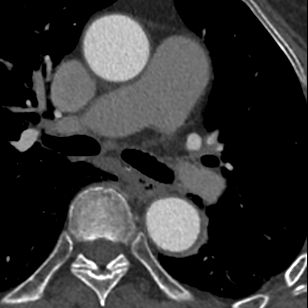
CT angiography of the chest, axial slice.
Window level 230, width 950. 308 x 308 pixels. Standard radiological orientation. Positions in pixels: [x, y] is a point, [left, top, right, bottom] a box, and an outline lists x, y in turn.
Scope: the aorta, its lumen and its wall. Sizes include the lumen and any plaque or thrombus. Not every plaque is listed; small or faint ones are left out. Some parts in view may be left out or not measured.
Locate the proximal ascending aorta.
[84, 14, 148, 80].
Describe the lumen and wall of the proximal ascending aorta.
Patent lumen: about 470 HU.
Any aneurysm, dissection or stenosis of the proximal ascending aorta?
Single lumen, without aneurysm or stenosis.
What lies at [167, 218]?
Patent lumen of the descending thoracic aorta.
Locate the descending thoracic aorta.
[144, 195, 206, 255].
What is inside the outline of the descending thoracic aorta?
Patent lumen: [167, 218], near 470 HU. Non-calcified plaque or thrombus: [202, 232], on the left posterior side.
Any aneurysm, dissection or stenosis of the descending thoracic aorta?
No aneurysm, dissection or stenosis.